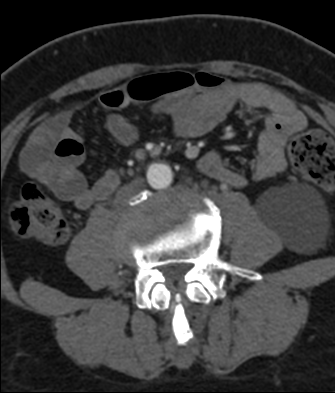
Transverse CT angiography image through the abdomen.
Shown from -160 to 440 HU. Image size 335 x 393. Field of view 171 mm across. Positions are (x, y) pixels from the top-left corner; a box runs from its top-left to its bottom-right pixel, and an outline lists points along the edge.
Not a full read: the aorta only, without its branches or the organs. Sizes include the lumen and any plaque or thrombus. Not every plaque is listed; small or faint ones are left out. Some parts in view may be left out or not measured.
FINDINGS
Abdominal aorta (148, 164)-(171, 188): single lumen, without aneurysm or stenosis, 13 x 12 mm.
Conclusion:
No aneurysm, dissection or stenosis here.